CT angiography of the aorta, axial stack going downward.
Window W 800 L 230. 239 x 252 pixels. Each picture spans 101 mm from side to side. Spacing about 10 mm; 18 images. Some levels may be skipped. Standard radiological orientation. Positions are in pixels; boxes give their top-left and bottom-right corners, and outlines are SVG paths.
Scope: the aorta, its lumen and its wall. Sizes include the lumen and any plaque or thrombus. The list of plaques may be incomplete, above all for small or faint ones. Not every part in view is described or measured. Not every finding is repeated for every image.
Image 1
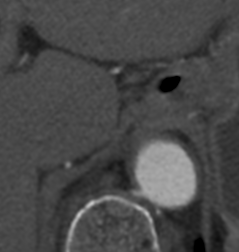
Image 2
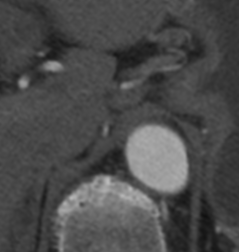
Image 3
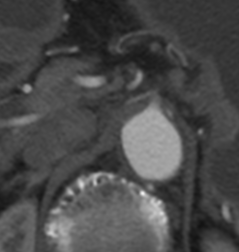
Image 3. Aorta x1=120 y1=105 x2=181 y2=180: mildly dilated, measuring 32 by 26 mm.
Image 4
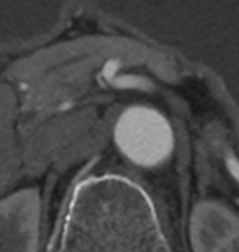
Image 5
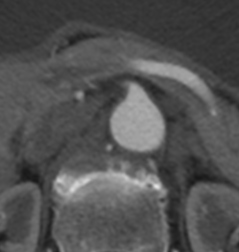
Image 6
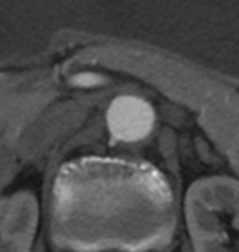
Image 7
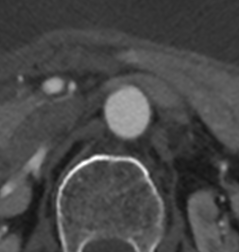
Image 7. Abdominal aorta x1=105 y1=84 x2=150 y2=138: no aneurysm, dissection or stenosis, 23 x 20 mm.
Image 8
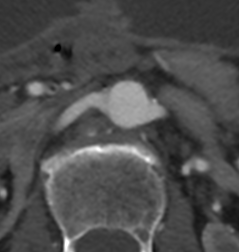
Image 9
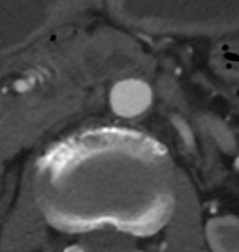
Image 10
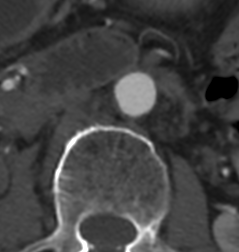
Image 8. Abdominal aorta x1=98 y1=79 x2=156 y2=129: single lumen, without aneurysm or stenosis, measuring 24 by 20 mm.
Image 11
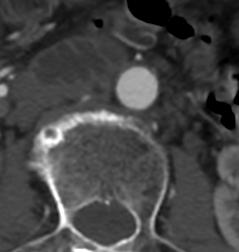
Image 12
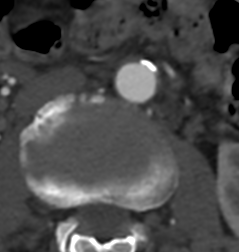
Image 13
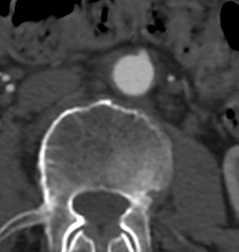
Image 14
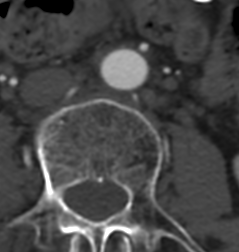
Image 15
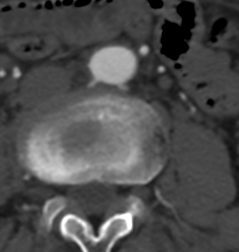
Image 11. Abdominal aorta x1=116 y1=67 x2=157 y2=110: single lumen, without aneurysm or stenosis, measuring 19 by 18 mm.
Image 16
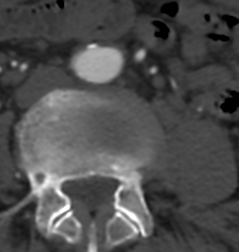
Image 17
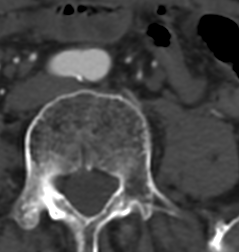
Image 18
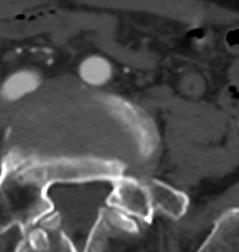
Image 16. Abdominal aorta x1=71 y1=43 x2=123 y2=83: single lumen, without aneurysm or stenosis, short axis about 17 mm (oblique cut).
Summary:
Mild dilatation of the aorta, seen on image 3. No dissection or stenosis on these images. Atherosclerosis, with calcified plaque.